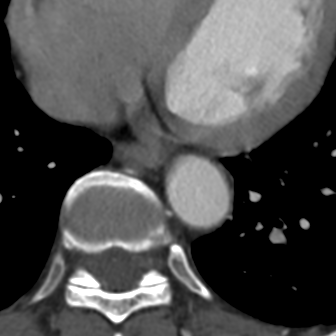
Axial CT angiogram image of the chest.
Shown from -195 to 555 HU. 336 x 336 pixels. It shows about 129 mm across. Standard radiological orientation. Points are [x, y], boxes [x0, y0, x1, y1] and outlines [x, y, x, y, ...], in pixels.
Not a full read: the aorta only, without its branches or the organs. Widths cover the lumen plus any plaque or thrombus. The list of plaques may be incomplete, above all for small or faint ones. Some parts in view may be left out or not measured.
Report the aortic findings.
Descending aorta [168, 158, 232, 227]: not aneurysmal, dissected or narrowed, short axis about 24 mm (oblique cut).